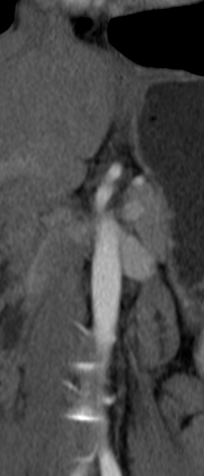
CT angiogram of the abdomen, coronal view.
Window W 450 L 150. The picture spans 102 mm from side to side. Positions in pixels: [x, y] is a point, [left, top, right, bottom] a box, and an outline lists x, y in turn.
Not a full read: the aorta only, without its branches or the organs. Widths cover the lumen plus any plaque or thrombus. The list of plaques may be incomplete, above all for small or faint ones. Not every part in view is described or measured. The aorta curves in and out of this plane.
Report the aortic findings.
Abdominal aorta outline [102, 216, 111, 216, 128, 240, 128, 245, 119, 246, 120, 291, 117, 317, 113, 328, 115, 338, 109, 346, 108, 353, 98, 352, 96, 338, 93, 335, 96, 326, 92, 297, 92, 268, 97, 241, 96, 226]: normal, up to about 14 mm wide on this picture.